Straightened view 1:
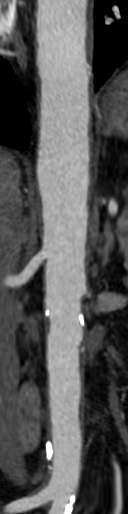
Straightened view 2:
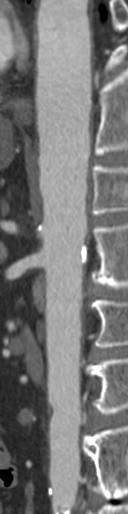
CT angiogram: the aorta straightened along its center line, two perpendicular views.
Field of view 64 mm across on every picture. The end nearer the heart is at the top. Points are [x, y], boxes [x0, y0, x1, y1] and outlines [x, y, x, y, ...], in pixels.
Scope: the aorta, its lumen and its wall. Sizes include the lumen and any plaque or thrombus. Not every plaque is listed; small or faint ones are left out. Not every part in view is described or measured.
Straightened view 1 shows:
Aorta from the descending thoracic part to the abdominal part outline [38, 0, 94, 1, 84, 246, 89, 294, 82, 306, 81, 454, 72, 513, 52, 513, 43, 492, 49, 483, 50, 417, 36, 169]: not aneurysmal, dissected or narrowed, greatest width here about 28 mm. Non-calcified wall material: [47, 324]; [81, 361]; outline [88, 0, 94, 1, 90, 13, 93, 38, 91, 59, 86, 56, 85, 41]. Wall calcification: [47, 312]; [49, 450]; [68, 509]; [81, 319].
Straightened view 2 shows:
Aorta from the descending thoracic part to the abdominal part outline [36, 0, 93, 3, 92, 136, 86, 175, 91, 193, 81, 292, 82, 408, 77, 492, 70, 513, 53, 512, 49, 490, 46, 278, 39, 265, 43, 243, 38, 236, 44, 212, 33, 101]: single lumen, without aneurysm or stenosis, up to about 28 mm wide on this picture. Non-calcified wall material: [50, 411]; [90, 4]. Wall calcification: [40, 228]; [50, 491]; [84, 251].
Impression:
No aneurysm, dissection or stenosis here. Atherosclerosis, with calcified plaque and non-calcified plaque or thrombus.